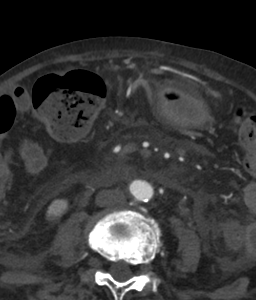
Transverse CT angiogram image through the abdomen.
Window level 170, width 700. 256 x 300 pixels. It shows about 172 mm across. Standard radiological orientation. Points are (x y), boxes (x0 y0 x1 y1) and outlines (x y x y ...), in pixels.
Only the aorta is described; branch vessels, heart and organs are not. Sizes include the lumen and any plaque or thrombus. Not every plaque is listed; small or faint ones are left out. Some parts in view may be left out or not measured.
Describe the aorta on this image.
[{"segment": "abdominal aorta", "location": "(130 181 152 200)", "finding": "no aneurysm, dissection or stenosis", "size": "short axis about 12 mm (oblique cut)", "wall calcification": "(146 200), along the left posterior wall"}]